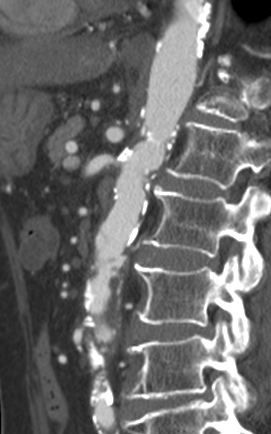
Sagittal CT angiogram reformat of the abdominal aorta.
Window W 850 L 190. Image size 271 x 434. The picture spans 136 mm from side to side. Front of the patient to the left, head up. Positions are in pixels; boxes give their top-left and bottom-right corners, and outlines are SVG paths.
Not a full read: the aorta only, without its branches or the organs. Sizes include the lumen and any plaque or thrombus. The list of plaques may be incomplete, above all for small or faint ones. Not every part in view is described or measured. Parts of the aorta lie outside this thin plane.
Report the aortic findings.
Aorta from the descending thoracic part to the diaphragm: x1=151 y1=0 x2=211 y2=90
- finding: single lumen, without aneurysm or stenosis
- size: greatest width here about 22 mm
- calcified plaque: (x=159, y=45); (x=201, y=45)
Abdominal aorta: outline M151 69L192 92L177 120L169 159L145 193L147 206L117 297L119 355L104 376L114 399L91 402L99 372L90 365L83 329L91 233L115 203L120 173L113 159L140 133Z
- finding: luminal narrowing
- size: up to about 21 mm wide on this picture
- contrast-filled lumen: (x=165, y=102), near 390 HU
- non-calcified wall material: (x=91, y=274); (x=111, y=321); (x=127, y=251)
- calcified plaque: (x=88, y=295); (x=98, y=359); (x=109, y=399); (x=121, y=157); (x=134, y=233); (x=149, y=134)